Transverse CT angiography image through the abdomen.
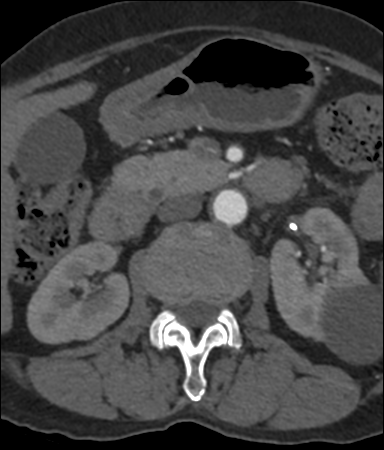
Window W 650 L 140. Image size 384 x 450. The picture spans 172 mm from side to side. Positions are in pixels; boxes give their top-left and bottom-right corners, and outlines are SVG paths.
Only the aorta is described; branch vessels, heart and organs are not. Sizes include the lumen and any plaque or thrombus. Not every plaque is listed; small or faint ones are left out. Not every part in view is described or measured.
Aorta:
Abdominal aorta x1=210 y1=189 x2=246 y2=224: not aneurysmal, dissected or narrowed, diameter about 16 mm. Patent lumen: about 300 HU.
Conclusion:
No aneurysm, dissection or stenosis here.